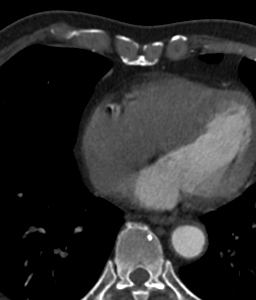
Axial CT angiography image of the chest.
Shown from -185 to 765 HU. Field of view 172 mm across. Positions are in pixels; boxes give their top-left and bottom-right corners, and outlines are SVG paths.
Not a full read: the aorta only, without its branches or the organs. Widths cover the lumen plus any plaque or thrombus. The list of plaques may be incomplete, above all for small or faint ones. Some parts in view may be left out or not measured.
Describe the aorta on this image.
Descending aorta x1=169 y1=222 x2=207 y2=260: no aneurysm, dissection or stenosis, measuring 26 by 26 mm. Lumen: outline M187 225L198 228L204 236V243L201 251L191 257L183 256L177 252L172 243L173 232L178 227Z.